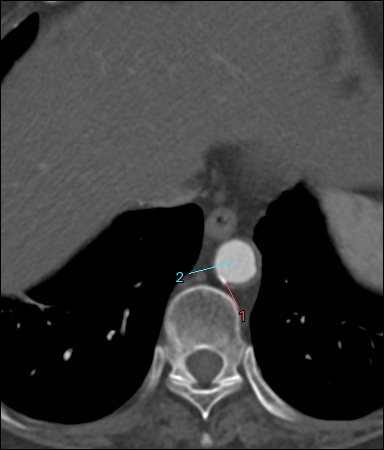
CT angiogram of the chest, axial slice.
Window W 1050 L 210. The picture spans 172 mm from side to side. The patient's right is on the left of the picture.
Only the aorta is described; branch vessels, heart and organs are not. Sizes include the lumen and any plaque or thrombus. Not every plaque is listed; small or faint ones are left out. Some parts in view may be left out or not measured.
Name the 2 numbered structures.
1. Calcified plaque in the descending aorta.
2. Patent lumen of the descending aorta.
No aneurysm, dissection or stenosis here. Atherosclerosis, with calcified plaque and non-calcified plaque or thrombus.